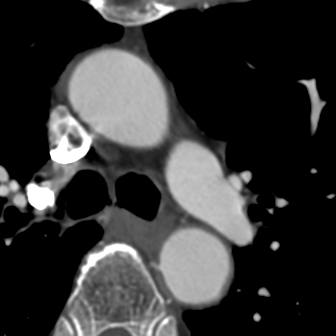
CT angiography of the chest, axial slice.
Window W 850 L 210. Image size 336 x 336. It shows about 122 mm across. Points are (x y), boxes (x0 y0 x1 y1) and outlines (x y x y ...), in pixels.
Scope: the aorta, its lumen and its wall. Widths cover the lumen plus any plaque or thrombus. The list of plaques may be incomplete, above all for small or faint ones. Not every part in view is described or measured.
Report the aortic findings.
Ascending aorta: (70 52 164 143)
- finding: no aneurysm, dissection or stenosis
- size: about 30 mm wide, cut at a slant
- contrast-filled lumen: near 390 HU
Descending thoracic aorta: (162 231 227 300)
- finding: not aneurysmal, dissected or narrowed
- size: 26 x 24 mm